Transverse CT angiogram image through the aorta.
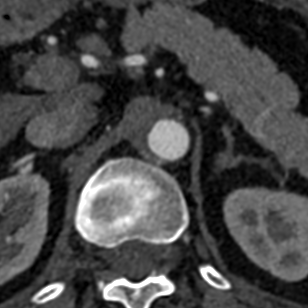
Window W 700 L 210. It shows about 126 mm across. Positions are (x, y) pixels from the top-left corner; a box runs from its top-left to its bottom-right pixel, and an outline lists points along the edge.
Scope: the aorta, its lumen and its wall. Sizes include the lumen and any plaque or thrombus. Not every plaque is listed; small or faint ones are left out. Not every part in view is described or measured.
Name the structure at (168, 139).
Lumen of the aorta.
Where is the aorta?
(137, 113)-(187, 163).
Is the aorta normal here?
Not aneurysmal, dissected or narrowed.
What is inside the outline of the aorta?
Lumen: outline (163, 120) (174, 121) (187, 134) (187, 146) (177, 158) (162, 158) (149, 145) (152, 128), on the left side, near 350 HU. Non-calcified plaque or thrombus: (143, 134), on the right side, near 60 HU.
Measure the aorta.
About 21 mm across.